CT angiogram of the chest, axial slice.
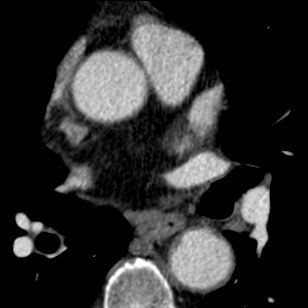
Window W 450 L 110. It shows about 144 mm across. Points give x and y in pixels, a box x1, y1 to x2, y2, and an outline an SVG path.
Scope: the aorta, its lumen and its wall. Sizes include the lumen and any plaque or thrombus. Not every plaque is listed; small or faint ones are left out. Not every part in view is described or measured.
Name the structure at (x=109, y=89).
Lumen of the proximal ascending aorta.
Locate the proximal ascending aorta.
x1=74 y1=52 x2=144 y2=127.
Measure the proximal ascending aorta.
About 34 mm across.
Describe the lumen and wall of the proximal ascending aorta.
Lumen: about 220 HU.
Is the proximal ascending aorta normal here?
Single lumen, without aneurysm or stenosis.
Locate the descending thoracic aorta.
x1=168 y1=228 x2=233 y2=290.
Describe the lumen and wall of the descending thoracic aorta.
Lumen: about 210 HU. Non-calcified plaque or thrombus: (x=177, y=242), on the right anterior side, near 60 HU.
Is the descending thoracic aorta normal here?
No aneurysm, dissection or stenosis.
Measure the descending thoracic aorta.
Diameter about 30 mm.